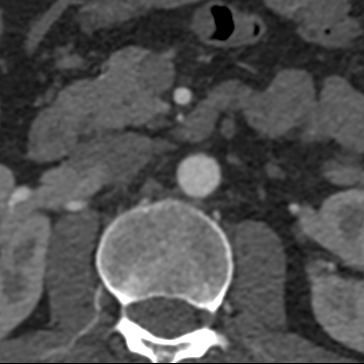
Axial CT angiography image of the abdomen.
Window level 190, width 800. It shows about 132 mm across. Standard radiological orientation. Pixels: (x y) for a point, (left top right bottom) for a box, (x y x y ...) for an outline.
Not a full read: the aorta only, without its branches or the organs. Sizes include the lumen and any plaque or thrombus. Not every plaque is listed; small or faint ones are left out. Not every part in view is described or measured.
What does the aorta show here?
Abdominal aorta (178 156 218 195): not aneurysmal, dissected or narrowed, diameter about 15 mm. Lumen: about 310 HU.